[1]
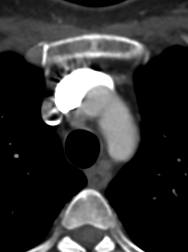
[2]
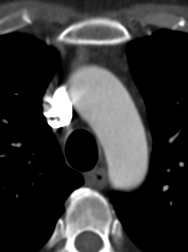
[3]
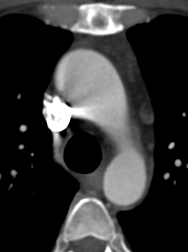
CT angiogram of the aorta, axial stack going downward.
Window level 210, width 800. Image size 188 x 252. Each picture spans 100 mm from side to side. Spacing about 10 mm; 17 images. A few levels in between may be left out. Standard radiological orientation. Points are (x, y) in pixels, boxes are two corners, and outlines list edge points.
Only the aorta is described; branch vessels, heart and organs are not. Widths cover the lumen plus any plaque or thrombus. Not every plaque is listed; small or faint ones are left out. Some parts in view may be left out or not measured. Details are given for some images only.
Image 2. Aortic arch outline (82, 67) (98, 67) (111, 73) (125, 88) (139, 116) (146, 142) (146, 169) (142, 178) (132, 187) (116, 188) (112, 184) (108, 175) (105, 150) (92, 126) (72, 105) (68, 96) (69, 80) (72, 74): single lumen, without aneurysm or stenosis, cut lengthwise, about 27 mm wide.
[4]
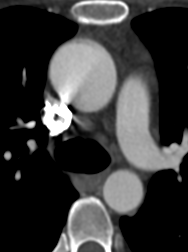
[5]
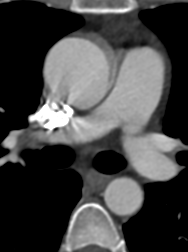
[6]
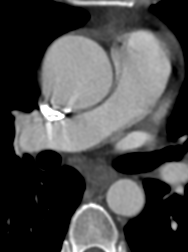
Image 5. Ascending aorta outline (66, 38) (86, 39) (95, 43) (109, 57) (114, 78) (101, 99) (89, 107) (63, 104) (52, 96) (50, 88) (45, 82) (44, 66) (48, 54) (58, 42): slightly wide (borderline), with no dissection or stenosis, about 37 mm across. Descending aorta outline (116, 179) (130, 179) (141, 191) (140, 204) (131, 213) (118, 214) (106, 203) (105, 191) (107, 186): normal, about 20 mm across.
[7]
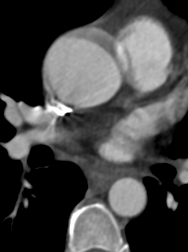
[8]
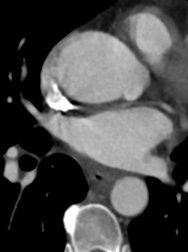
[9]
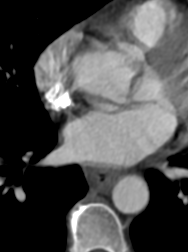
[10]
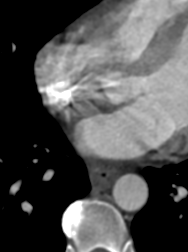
Image 7. Ascending aorta outline (65, 35) (90, 37) (121, 64) (120, 85) (107, 100) (91, 106) (77, 107) (70, 102) (58, 102) (50, 97) (44, 83) (44, 63) (52, 45): slightly wide (borderline), with no dissection or stenosis, about 38 mm wide, cut at a slant. Descending aorta outline (124, 178) (136, 180) (145, 193) (144, 204) (131, 216) (117, 213) (110, 203) (112, 185) (117, 180): unremarkable, 21 x 19 mm.
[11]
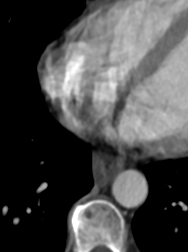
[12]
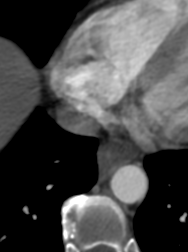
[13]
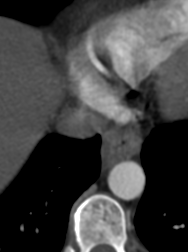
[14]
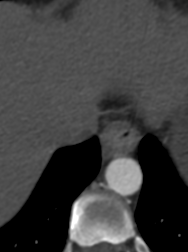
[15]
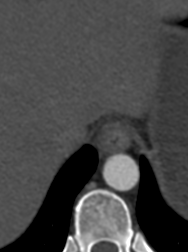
Image 13. Descending aorta outline (126, 161) (136, 164) (144, 175) (144, 183) (140, 192) (132, 198) (119, 197) (110, 187) (111, 171) (116, 165): unremarkable, 20 x 19 mm.
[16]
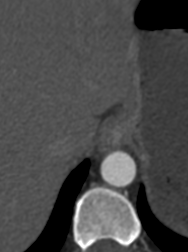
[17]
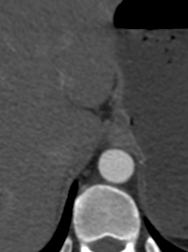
Image 16. Aorta outline (116, 151) (126, 154) (135, 165) (134, 176) (125, 185) (113, 185) (102, 175) (103, 161) (108, 155): unremarkable, measuring 19 by 18 mm.
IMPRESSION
Borderline calibre of the ascending aorta, seen from images 5 to 7. No dissection or stenosis on these images.